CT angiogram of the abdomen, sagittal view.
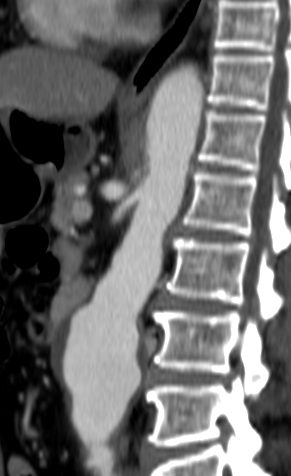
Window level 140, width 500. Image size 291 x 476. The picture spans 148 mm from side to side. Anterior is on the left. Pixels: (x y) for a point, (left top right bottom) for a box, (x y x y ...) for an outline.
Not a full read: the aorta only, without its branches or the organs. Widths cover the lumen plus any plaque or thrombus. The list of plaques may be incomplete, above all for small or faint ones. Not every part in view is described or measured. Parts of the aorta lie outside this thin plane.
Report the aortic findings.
Aorta from the diaphragm to the abdominal part outline (187 68 192 68 201 87 201 107 188 183 175 216 166 225 171 227 171 231 164 247 163 263 113 260 111 265 111 255 121 245 138 206 134 192 142 183 140 168 148 155 147 121 153 100 165 79): no aneurysm, dissection or stenosis, up to about 25 mm wide on this picture. Non-calcified plaque or thrombus: (166 234), about 60 HU.
Abdominal aorta (51 261 162 442): aneurysmal dilatation, up to about 46 mm wide on this picture. Non-calcified plaque or thrombus: (59 348); (132 400); (140 356).